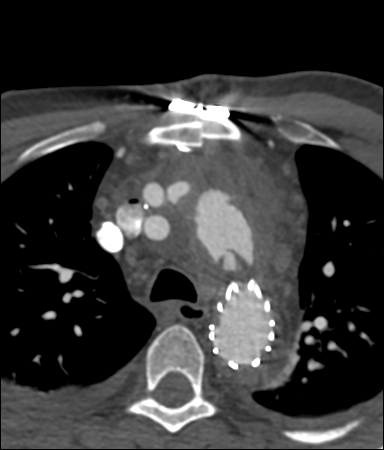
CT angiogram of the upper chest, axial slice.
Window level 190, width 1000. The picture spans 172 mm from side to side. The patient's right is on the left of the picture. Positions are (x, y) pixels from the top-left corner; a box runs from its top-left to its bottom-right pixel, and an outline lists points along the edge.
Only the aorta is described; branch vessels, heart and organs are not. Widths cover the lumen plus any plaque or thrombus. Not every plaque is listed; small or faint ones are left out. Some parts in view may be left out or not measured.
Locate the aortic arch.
Outline (202, 176) (252, 186) (270, 216) (273, 247) (261, 291) (281, 323) (282, 349) (276, 365) (259, 378) (234, 377) (219, 365) (215, 356) (225, 287) (197, 260) (185, 236) (185, 196) (191, 184).
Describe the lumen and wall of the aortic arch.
True lumen: outline (209, 189) (223, 192) (221, 204) (235, 206) (246, 220) (251, 230) (251, 264) (232, 249) (230, 251) (236, 260) (236, 269) (224, 269) (224, 259) (221, 257) (218, 261) (213, 261) (197, 238) (195, 206) (200, 195); outline (237, 282) (263, 298) (263, 309) (270, 312) (265, 330) (269, 341) (261, 343) (264, 349) (255, 356) (248, 356) (251, 365) (240, 363) (234, 353) (224, 359) (216, 344) (222, 327) (219, 315) (225, 314) (231, 292) (239, 291). Non-calcified wall material: outline (202, 176) (258, 192) (273, 228) (264, 278) (222, 282) (194, 256) (185, 215) (224, 270) (243, 269) (236, 255) (254, 262) (252, 230) (231, 203) (235, 195) (209, 188) (185, 212) (185, 196); outline (276, 321) (281, 323) (282, 328) (281, 356) (267, 374) (245, 380) (228, 374) (219, 365) (217, 357) (221, 357) (234, 369) (240, 365) (254, 365) (258, 368) (263, 357) (261, 351) (273, 348).
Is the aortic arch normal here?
Dissection.
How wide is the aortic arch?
Cut lengthwise, about 37 mm wide.